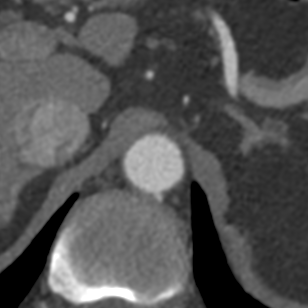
Axial CT angiogram image of the aorta.
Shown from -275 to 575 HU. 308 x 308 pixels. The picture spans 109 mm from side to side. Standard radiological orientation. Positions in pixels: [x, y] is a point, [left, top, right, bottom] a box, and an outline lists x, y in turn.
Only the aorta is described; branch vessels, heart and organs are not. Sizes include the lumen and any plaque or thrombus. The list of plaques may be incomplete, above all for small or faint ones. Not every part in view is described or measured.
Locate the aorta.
[125, 136, 181, 192].
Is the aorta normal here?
Not aneurysmal, dissected or narrowed.
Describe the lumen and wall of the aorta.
Lumen: about 320 HU.
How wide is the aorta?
Measuring 20 by 20 mm.